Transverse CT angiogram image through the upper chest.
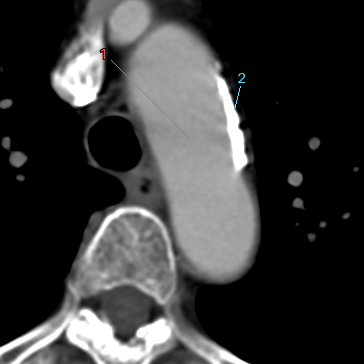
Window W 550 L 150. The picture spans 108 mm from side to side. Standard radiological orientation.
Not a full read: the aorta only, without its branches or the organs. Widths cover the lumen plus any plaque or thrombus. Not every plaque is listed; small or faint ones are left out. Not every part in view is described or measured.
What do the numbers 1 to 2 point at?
1. Contrast-filled lumen of the aortic arch.
2. Wall calcification in the aortic arch.
No aneurysm, dissection or stenosis here. Atherosclerosis, with aortic wall calcification.